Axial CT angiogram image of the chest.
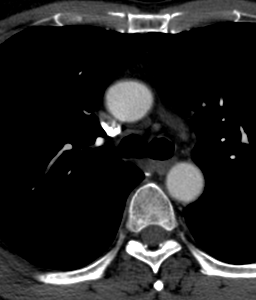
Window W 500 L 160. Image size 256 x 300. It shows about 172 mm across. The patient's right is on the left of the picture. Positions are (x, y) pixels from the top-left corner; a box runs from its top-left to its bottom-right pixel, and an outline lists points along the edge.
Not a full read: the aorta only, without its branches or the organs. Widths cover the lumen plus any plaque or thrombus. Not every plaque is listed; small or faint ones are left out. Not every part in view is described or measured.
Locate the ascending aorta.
(107, 82)-(151, 121).
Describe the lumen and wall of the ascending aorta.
Patent lumen: about 250 HU.
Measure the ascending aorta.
31 x 27 mm.
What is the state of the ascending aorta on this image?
No aneurysm, dissection or stenosis.
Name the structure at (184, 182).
Patent lumen of the descending thoracic aorta.
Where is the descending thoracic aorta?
(167, 163)-(202, 200).
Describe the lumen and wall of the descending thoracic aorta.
Patent lumen: about 230 HU.
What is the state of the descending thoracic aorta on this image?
Normal.
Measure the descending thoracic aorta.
Measuring 26 by 24 mm.